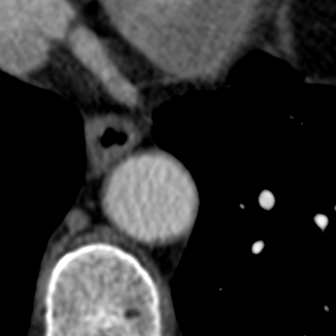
Transverse CT angiogram image through the chest.
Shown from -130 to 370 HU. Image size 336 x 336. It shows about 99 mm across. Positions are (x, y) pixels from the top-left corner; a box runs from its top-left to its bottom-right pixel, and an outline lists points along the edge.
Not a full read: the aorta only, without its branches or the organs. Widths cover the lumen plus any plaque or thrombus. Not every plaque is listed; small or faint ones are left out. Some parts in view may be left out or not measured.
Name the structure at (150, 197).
Lumen of the descending aorta.
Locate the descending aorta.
Outline (138, 157) (164, 157) (173, 162) (187, 176) (194, 192) (189, 221) (166, 238) (139, 238) (123, 229) (108, 209) (113, 173) (124, 162).
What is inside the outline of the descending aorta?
Lumen: about 200 HU.
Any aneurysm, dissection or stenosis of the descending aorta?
Not aneurysmal, dissected or narrowed.
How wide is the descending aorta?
Diameter about 25 mm.